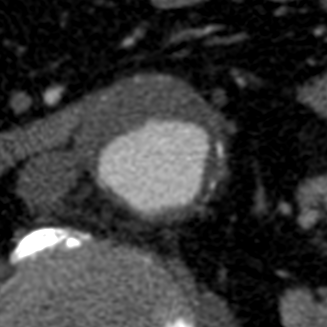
Axial CT angiogram image of the abdomen.
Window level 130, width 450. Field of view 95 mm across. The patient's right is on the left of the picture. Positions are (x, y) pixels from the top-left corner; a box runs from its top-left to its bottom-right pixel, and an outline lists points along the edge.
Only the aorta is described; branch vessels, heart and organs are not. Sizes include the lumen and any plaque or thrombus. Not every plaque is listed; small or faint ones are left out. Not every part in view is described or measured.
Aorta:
Abdominal aorta (80, 73)-(224, 214): aneurysmal, diameter about 42 mm. Lumen: outline (151, 120) (193, 123) (206, 133) (208, 149) (199, 190) (191, 201) (143, 212) (108, 184) (101, 184) (98, 166) (101, 151) (110, 142), on the posterior side. Non-calcified plaque or thrombus: (134, 103), along the anterior wall, near 40 HU.
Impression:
Aneurysm of the abdominal aorta. Non-calcified plaque or thrombus.